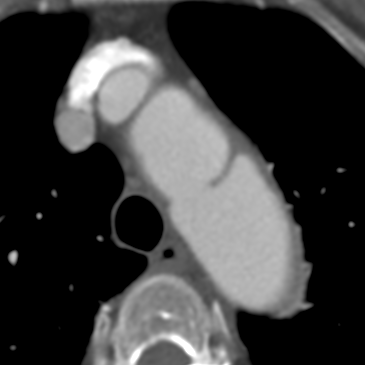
CT angiography of the upper chest, axial slice.
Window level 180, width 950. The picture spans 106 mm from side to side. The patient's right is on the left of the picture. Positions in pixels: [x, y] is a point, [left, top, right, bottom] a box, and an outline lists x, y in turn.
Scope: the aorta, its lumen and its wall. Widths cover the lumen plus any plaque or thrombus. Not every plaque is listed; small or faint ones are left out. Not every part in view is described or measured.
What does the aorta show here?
Aortic arch outline [140, 55, 154, 60, 152, 76, 158, 85, 181, 89, 221, 129, 228, 145, 253, 163, 283, 212, 288, 226, 288, 278, 283, 295, 269, 307, 248, 309, 236, 304, 213, 281, 176, 228, 167, 198, 144, 171, 128, 129, 100, 113, 100, 81, 115, 66, 129, 64]: partly dissected, seen along its length, about 28 mm in width. True lumen: [125, 96]; [170, 153]. False lumen: outline [238, 155, 253, 163, 288, 226, 288, 278, 283, 282, 283, 295, 262, 309, 236, 304, 213, 281, 173, 220, 203, 185, 216, 186], near 370 HU.